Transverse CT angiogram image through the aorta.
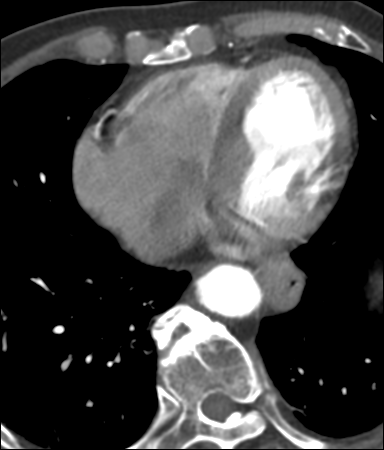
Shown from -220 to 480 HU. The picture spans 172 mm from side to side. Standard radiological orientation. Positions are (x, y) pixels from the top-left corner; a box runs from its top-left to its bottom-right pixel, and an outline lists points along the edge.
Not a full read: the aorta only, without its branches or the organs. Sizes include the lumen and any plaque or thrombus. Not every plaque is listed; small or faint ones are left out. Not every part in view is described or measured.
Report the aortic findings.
Aorta: (197, 264)-(260, 315)
- finding: single lumen, without aneurysm or stenosis
- size: about 23 mm wide, cut at a slant